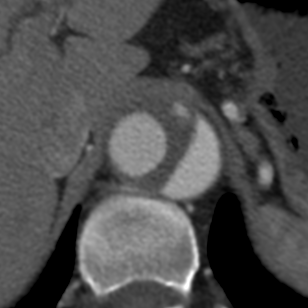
Axial CT angiogram image of the aorta.
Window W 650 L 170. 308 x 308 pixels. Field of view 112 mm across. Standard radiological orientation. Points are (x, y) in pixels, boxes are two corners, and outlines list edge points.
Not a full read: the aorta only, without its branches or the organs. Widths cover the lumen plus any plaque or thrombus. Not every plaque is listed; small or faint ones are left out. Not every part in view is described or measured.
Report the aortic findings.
Aorta (110, 98)-(212, 198): dissection, with two lumens, about 36 mm across. True lumen: outline (199, 120) (203, 120) (212, 131) (212, 144) (201, 172) (199, 189) (188, 196) (171, 198) (163, 189) (182, 166) (181, 162) (195, 140), on the left posterior side, near 250 HU. False lumen: outline (133, 114) (145, 114) (161, 129) (164, 153) (152, 169) (130, 175) (112, 157) (110, 140) (119, 123), on the right side, near 210 HU. Non-calcified plaque or thrombus: (178, 131).